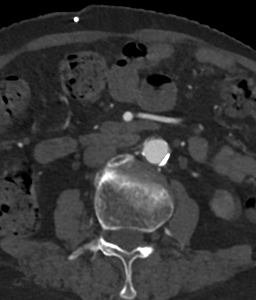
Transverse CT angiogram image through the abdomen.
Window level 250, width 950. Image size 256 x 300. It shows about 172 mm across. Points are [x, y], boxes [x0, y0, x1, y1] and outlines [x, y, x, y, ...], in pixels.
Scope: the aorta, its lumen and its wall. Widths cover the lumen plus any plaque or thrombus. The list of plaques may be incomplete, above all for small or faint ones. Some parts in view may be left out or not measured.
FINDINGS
Abdominal aorta [142, 133, 171, 165]: not aneurysmal, dissected or narrowed, measuring 23 by 19 mm. Contrast-filled lumen: near 450 HU. Wall calcification: [164, 161], on the left posterior side.
Impression:
No aneurysm, dissection or stenosis here. Atherosclerosis, with calcified plaque.